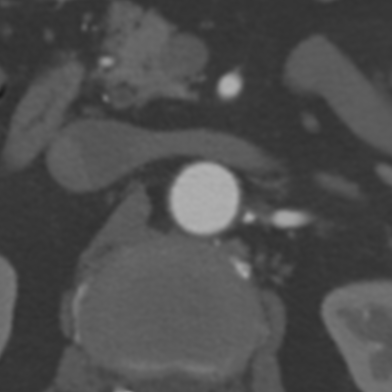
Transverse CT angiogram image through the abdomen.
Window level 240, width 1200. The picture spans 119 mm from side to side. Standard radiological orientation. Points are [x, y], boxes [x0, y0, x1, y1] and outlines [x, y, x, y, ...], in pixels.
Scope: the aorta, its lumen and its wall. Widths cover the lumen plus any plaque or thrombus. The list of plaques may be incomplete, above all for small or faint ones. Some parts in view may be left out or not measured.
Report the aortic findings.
Abdominal aorta: outline [203, 160, 218, 162, 236, 178, 241, 200, 238, 214, 224, 230, 196, 236, 185, 232, 171, 216, 169, 189, 187, 165]
- finding: single lumen, without aneurysm or stenosis
- size: measuring 23 by 22 mm